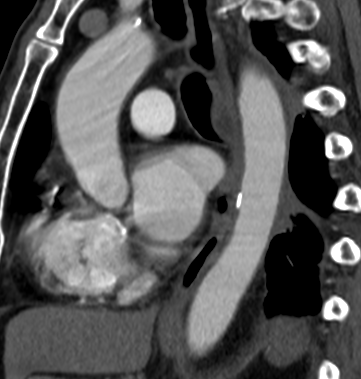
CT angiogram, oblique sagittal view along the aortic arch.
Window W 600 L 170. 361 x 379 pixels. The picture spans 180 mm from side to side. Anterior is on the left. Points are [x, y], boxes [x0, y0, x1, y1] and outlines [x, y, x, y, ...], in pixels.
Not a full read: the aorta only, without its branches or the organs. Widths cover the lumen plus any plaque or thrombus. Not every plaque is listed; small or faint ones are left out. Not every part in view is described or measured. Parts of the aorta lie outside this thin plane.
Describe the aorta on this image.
Aorta from the ascending part to the arch outline [132, 21, 138, 23, 136, 27, 149, 39, 151, 52, 140, 76, 135, 79, 118, 105, 114, 128, 115, 144, 64, 144, 58, 129, 58, 100, 62, 85, 71, 69, 89, 48, 106, 35, 111, 35, 119, 25]: no aneurysm, dissection or stenosis, greatest width here about 30 mm.
Descending aorta outline [250, 72, 260, 80, 265, 78, 278, 98, 284, 145, 278, 193, 266, 240, 249, 282, 245, 283, 216, 339, 195, 349, 189, 334, 193, 304, 208, 273, 229, 246, 241, 211, 237, 207, 237, 198, 246, 167, 246, 145, 239, 101, 244, 74]: single lumen, without aneurysm or stenosis, up to about 20 mm wide on this picture. Calcified plaque: [239, 199].